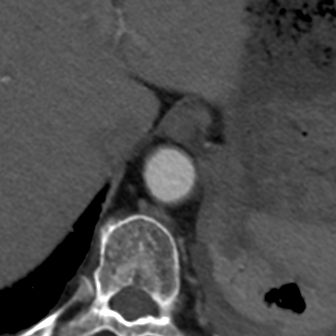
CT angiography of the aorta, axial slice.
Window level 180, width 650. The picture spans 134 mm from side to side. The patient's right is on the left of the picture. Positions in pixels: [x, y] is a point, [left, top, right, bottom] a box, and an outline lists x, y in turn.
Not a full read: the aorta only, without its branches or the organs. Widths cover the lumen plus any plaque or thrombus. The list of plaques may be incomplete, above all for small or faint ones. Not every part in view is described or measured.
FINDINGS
Aorta outline [161, 147, 171, 147, 185, 154, 194, 168, 191, 190, 180, 199, 161, 200, 146, 185, 146, 163]: not aneurysmal, dissected or narrowed, about 21 mm across.
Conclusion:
No aneurysm, dissection or stenosis here.